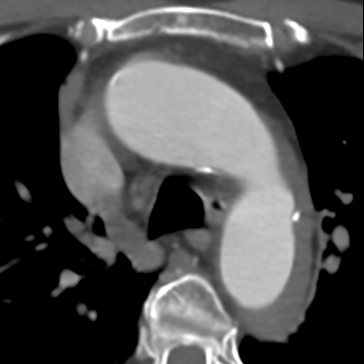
CT angiogram of the upper chest, axial slice.
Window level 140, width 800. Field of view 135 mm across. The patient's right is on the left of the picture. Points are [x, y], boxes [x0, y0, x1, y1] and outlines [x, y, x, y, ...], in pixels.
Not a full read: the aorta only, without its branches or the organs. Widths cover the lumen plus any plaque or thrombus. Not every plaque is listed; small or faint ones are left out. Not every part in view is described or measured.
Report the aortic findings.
Aortic arch: outline [136, 61, 160, 61, 216, 79, 256, 112, 269, 116, 287, 137, 309, 199, 312, 268, 302, 311, 282, 336, 253, 335, 220, 291, 214, 253, 221, 245, 232, 206, 245, 192, 243, 181, 225, 170, 203, 172, 153, 158, 126, 140, 110, 122, 108, 83, 123, 63]
- finding: wall partly thickened by non-enhancing material
- size: cut lengthwise, about 35 mm wide
- patent lumen: outline [136, 61, 160, 61, 216, 79, 253, 109, 271, 137, 276, 168, 294, 206, 291, 269, 269, 304, 240, 304, 221, 276, 225, 222, 245, 194, 245, 181, 215, 167, 196, 170, 153, 158, 110, 122, 108, 87, 121, 83], about 310 HU
- wall thickening: [217, 255]; outline [259, 114, 269, 116, 280, 127, 300, 165, 312, 236, 312, 268, 302, 311, 287, 333, 269, 338, 258, 338, 249, 331, 218, 282, 221, 277, 240, 305, 259, 309, 281, 293, 292, 269, 293, 230, 303, 210, 294, 205, 279, 174, 274, 143]
- wall calcification: [295, 217]